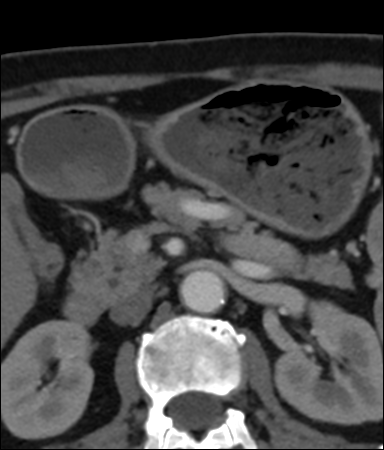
CT angiography of the abdomen, axial slice.
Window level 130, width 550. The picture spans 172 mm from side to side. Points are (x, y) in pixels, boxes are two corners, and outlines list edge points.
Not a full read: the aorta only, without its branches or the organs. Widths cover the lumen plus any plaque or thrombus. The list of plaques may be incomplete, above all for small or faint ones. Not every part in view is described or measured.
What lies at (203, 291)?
Patent lumen of the abdominal aorta.
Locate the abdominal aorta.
(179, 272)-(227, 314).
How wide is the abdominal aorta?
Measuring 22 by 18 mm.
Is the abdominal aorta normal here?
No aneurysm, dissection or stenosis.
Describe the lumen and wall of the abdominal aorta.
Patent lumen: (203, 291), near 220 HU. Non-calcified wall material: (216, 311), on the left posterior side. Wall calcification: (222, 301), on the left posterior side.